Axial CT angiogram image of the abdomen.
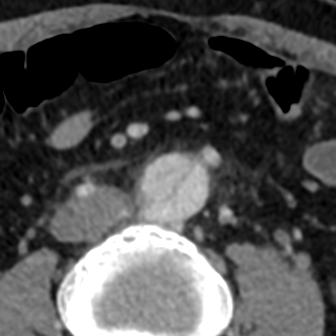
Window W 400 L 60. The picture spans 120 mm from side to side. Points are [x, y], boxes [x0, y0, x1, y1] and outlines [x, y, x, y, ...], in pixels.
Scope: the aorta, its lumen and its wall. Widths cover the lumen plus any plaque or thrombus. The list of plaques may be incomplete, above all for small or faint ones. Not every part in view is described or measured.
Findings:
Abdominal aorta [143, 155, 205, 221]: dissected, with a true and a false lumen, measuring 25 by 22 mm. True lumen: outline [167, 155, 179, 155, 194, 166, 187, 216, 180, 221, 149, 218, 144, 213, 144, 208, 150, 206, 143, 191, 146, 169]. False lumen: [198, 192], on the left side, near 150 HU.
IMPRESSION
Dissection of the abdominal aorta.